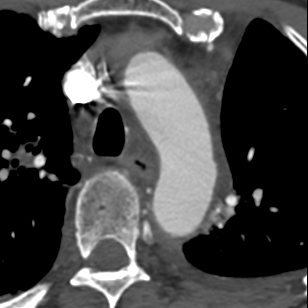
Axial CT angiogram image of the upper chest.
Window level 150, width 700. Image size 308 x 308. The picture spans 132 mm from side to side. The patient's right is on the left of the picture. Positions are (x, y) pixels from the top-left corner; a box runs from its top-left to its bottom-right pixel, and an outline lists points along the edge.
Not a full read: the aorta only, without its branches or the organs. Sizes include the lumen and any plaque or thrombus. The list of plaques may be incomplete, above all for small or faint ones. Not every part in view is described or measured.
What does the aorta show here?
Aortic arch: outline (140, 54) (160, 56) (182, 77) (196, 98) (207, 125) (211, 161) (214, 165) (213, 185) (205, 210) (187, 232) (167, 230) (157, 219) (154, 209) (154, 196) (162, 172) (161, 152) (146, 129) (142, 117) (134, 108) (126, 86) (126, 70)
- finding: unremarkable
- size: seen along its length, about 24 mm in width
- contrast-filled lumen: about 310 HU